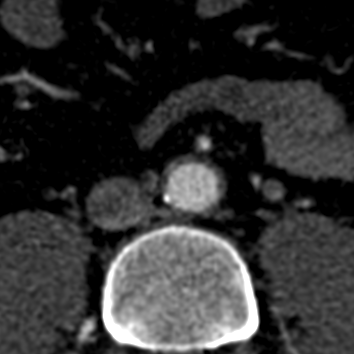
CT angiogram of the abdomen, axial slice.
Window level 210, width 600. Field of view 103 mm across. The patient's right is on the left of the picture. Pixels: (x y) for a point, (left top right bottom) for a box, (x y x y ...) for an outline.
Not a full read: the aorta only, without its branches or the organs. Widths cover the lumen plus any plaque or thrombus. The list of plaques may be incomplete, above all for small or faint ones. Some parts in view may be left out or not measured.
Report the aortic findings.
[{"segment": "abdominal aorta", "location": "outline (186 155 211 160 223 179 218 200 201 212 178 210 162 198 164 170)", "finding": "not aneurysmal, dissected or narrowed", "size": "measuring 18 by 17 mm", "contrast-filled lumen": "outline (185 162 201 162 218 179 218 198 201 212 178 210 172 203 175 188 166 186 166 179), near 310 HU"}]